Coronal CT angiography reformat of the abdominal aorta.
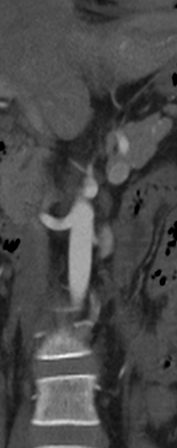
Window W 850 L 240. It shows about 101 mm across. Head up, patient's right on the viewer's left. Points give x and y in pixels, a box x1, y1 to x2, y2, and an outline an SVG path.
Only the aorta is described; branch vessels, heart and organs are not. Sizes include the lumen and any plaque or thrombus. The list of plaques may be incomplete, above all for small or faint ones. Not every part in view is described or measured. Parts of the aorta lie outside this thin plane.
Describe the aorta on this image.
Abdominal aorta x1=65 y1=199 x2=95 y2=295: unremarkable, cut off-center by this plane.